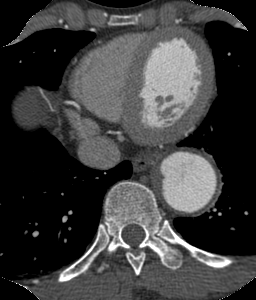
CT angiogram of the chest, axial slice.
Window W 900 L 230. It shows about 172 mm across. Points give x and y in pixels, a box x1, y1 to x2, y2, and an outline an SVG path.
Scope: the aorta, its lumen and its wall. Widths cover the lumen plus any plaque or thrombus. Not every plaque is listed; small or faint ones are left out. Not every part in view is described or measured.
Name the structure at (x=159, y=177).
Non-calcified plaque or thrombus in the descending aorta.
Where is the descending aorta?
Outline M177 151H189L197 154L210 165L215 176L213 193L208 201L196 210L185 211L176 209L160 196L155 185V173L158 165L166 156Z.
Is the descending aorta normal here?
Aneurysmal dilatation.
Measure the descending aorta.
About 41 mm across.
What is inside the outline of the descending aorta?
Lumen: near 400 HU. Non-calcified plaque or thrombus: (x=159, y=177), along the right wall, near 70 HU.